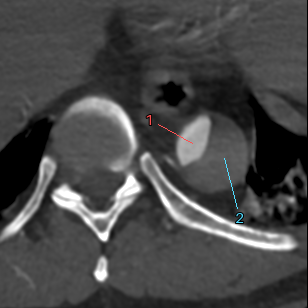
Transverse CT angiogram image through the chest.
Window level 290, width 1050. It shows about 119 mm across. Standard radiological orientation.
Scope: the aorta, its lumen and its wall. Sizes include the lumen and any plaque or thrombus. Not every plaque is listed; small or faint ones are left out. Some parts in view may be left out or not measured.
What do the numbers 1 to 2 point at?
1. True lumen of the descending thoracic aorta.
2. False lumen of the descending thoracic aorta.
Dissection of the descending thoracic aorta.